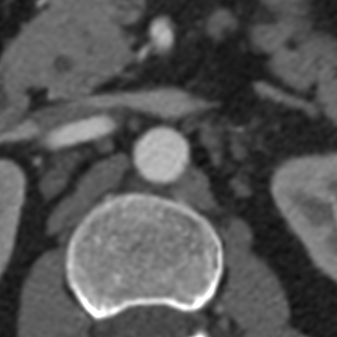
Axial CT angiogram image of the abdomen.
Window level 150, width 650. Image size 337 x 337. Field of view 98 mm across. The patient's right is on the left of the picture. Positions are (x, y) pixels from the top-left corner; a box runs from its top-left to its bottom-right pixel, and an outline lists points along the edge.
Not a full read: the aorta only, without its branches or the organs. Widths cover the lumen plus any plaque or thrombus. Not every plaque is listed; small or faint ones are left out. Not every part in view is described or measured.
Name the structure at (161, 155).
Contrast-filled lumen of the abdominal aorta.
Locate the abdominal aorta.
(135, 130)-(185, 180).
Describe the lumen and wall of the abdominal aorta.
Contrast-filled lumen: about 280 HU.
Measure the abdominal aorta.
15 x 14 mm.
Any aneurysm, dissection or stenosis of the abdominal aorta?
Normal.